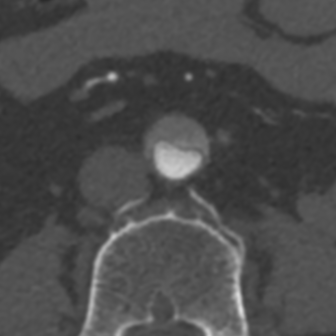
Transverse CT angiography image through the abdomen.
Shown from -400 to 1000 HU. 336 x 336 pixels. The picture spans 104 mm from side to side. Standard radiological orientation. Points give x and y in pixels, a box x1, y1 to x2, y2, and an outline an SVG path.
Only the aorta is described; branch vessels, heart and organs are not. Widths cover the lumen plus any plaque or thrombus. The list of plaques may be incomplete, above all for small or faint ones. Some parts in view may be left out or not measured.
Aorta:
Abdominal aorta x1=142 y1=113 x2=209 y2=183: dissected, with a true and a false lumen, about 22 mm across. True lumen: (x=173, y=162), on the posterior side, about 610 HU. False lumen: (x=182, y=130), on the anterior side, near 140 HU.
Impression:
Dissection of the abdominal aorta.